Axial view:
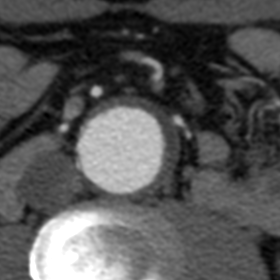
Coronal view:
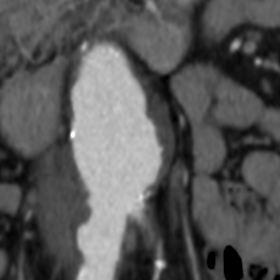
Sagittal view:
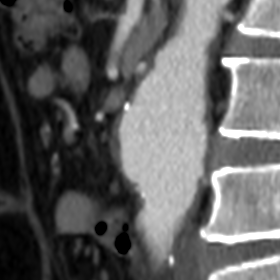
CT angiogram close-ups of the aorta: axial, coronal and sagittal.
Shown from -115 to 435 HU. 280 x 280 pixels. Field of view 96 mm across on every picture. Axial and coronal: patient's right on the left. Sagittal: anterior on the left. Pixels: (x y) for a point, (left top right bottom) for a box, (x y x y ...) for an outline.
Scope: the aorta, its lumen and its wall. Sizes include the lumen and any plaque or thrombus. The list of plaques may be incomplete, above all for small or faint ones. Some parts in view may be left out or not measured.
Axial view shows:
Abdominal aorta: outline (118 95 137 97 163 111 173 123 179 141 173 171 152 190 138 194 110 192 91 181 78 166 78 141 88 113 98 103)
- finding: aneurysmal
- size: about 34 mm across
- patent lumen: outline (114 107 141 109 151 115 163 140 158 172 148 184 132 192 110 192 91 181 78 166 78 141 88 127 88 121)
- non-calcified wall material: outline (118 95 137 97 155 105 175 127 179 141 175 167 152 190 148 190 147 185 159 172 164 151 157 120 141 108 128 106 114 106 88 117 98 103), on the left anterior side, near 40 HU
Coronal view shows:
Abdominal aorta: outline (85 45 114 45 128 56 133 77 144 82 152 102 164 108 174 134 170 171 158 181 138 223 75 223 71 216 85 193 79 190 83 182 75 179 79 171 71 139 75 116 69 90 77 80 77 60)
- finding: aneurysm
- size: up to about 34 mm wide on this picture
- non-calcified wall material: (82 212); (162 128)
- wall calcification: (72 134)
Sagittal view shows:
Abdominal aorta: outline (179 29 217 33 214 67 204 74 211 88 204 117 207 189 186 222 138 222 138 202 118 177 109 139 118 131 128 92)
- finding: aneurysm
- size: greatest width here about 31 mm
- non-calcified wall material: (115 145); (210 57)
- wall calcification: (126 107)
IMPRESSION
Aneurysm of the abdominal aorta. Calcified plaque and non-calcified plaque or thrombus.